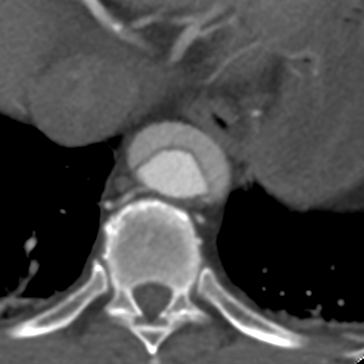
Axial CT angiogram image of the aorta.
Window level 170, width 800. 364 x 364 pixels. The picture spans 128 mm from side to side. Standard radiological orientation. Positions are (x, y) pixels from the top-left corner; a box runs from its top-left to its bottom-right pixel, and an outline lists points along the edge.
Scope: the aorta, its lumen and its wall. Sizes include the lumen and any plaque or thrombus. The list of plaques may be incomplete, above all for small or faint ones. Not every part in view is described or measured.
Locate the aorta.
Outline (161, 124) (187, 126) (207, 137) (218, 148) (227, 174) (227, 182) (219, 192) (175, 197) (162, 194) (142, 182) (131, 163) (133, 143) (144, 130).
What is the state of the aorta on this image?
Dissection.
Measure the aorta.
Short axis about 25 mm (oblique cut).
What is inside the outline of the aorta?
True lumen: (174, 173), along the posterior wall, about 370 HU. False lumen: (153, 139), on the right anterior side, about 220 HU.